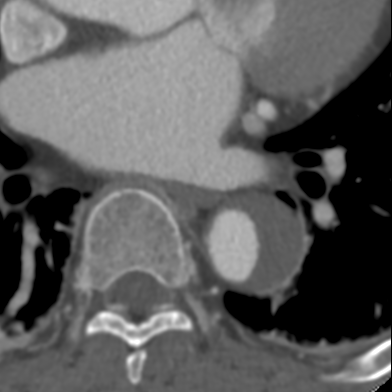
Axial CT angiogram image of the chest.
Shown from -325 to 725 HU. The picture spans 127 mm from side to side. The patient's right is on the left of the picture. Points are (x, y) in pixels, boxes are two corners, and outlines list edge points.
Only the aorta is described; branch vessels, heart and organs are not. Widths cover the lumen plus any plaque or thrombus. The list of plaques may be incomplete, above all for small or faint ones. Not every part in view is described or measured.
Aorta:
Descending aorta outline (244, 191) (265, 193) (283, 203) (294, 216) (300, 234) (298, 256) (288, 274) (275, 285) (257, 291) (236, 289) (218, 279) (206, 265) (200, 247) (202, 227) (213, 208) (225, 197): non-enhancing wall thickening beside a narrowed lumen, about 33 mm across. Lumen: outline (225, 210) (242, 212) (253, 222) (257, 258) (242, 281) (226, 279) (208, 251) (208, 237) (215, 233) (213, 224), on the right side, 35% of the cross-section, about 390 HU. Wall thickening: (277, 237), nearly circumferential.
Impression:
Non-enhancing wall thickening of the descending aorta.